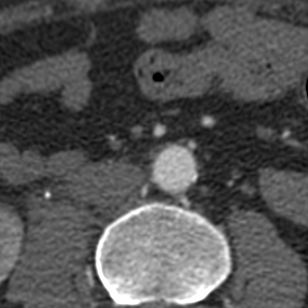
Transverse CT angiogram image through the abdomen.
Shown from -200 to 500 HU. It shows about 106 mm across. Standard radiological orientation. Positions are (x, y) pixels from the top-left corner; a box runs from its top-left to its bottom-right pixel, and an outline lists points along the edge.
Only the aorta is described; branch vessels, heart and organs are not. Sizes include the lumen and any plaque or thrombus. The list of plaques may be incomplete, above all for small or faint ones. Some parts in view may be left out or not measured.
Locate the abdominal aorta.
Outline (169, 147) (182, 147) (195, 164) (195, 179) (179, 191) (168, 191) (153, 178) (157, 157).
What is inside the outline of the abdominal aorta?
Contrast-filled lumen: about 290 HU.
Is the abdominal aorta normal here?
No aneurysm, dissection or stenosis.
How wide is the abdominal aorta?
16 x 15 mm.